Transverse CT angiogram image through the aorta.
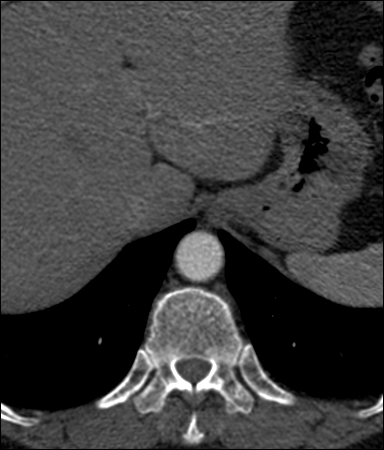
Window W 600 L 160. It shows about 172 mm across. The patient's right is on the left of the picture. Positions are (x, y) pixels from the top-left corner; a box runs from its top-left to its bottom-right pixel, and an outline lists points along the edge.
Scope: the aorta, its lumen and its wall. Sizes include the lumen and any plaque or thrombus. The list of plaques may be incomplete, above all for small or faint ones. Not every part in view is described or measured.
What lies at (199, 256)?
Patent lumen of the aorta.
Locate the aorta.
(177, 233)-(221, 279).
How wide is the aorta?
Diameter about 21 mm.
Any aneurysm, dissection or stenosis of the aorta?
Unremarkable.
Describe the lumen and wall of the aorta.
Patent lumen: near 240 HU.